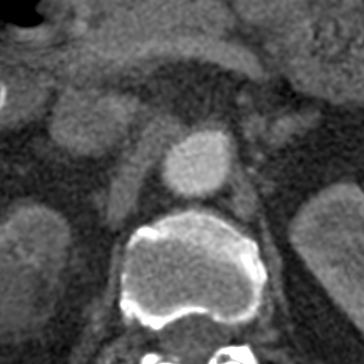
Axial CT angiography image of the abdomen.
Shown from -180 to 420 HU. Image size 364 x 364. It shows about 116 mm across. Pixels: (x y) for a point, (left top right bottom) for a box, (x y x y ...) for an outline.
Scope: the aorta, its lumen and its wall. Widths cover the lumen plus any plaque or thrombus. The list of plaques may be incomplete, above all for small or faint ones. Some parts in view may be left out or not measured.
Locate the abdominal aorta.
Outline (188 130 222 130 227 135 229 171 216 188 200 195 179 192 167 180 167 153 183 140).
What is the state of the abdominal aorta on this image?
Not aneurysmal, dissected or narrowed.
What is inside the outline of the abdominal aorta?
Lumen: near 220 HU.
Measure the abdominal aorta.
Measuring 23 by 19 mm.